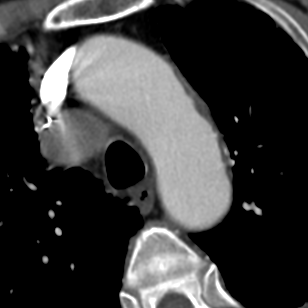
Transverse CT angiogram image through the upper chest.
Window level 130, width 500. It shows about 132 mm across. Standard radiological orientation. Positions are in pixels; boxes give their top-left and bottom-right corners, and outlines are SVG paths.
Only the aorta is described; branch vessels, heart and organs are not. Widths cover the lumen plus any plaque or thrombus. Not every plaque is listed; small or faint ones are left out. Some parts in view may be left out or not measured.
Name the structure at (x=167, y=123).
Lumen of the aortic arch.
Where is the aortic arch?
Outline M94 37L122 39L158 56L171 69L183 92L193 102L196 113L216 134L219 159L228 181V200L224 211L208 225L189 227L170 214L162 198L155 161L142 139L124 122L112 117L80 93L73 76L72 59L75 53Z.
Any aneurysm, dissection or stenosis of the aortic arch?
Single lumen, without aneurysm or stenosis.
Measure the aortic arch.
Seen along its length, about 32 mm in width.
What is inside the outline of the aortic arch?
Lumen: about 230 HU.